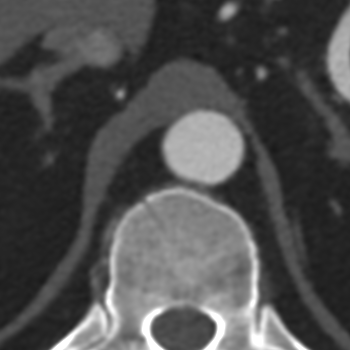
CT angiogram of the aorta, axial slice.
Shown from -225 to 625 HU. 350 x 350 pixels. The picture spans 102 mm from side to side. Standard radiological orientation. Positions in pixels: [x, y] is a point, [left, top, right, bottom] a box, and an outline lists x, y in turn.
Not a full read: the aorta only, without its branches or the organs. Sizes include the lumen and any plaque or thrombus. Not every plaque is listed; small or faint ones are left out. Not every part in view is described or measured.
Aorta:
Aorta outline [195, 111, 220, 113, 239, 132, 239, 163, 218, 181, 197, 181, 179, 175, 164, 153, 169, 130]: single lumen, without aneurysm or stenosis, about 22 mm across.
Summary:
No aneurysm, dissection or stenosis here.